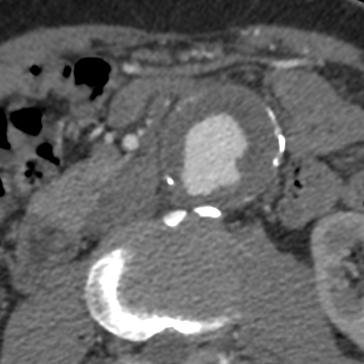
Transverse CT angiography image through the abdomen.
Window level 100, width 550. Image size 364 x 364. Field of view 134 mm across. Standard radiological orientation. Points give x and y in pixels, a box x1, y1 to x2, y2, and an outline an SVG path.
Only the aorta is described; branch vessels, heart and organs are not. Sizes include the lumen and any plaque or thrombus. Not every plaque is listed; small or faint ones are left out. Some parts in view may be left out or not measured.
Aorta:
Abdominal aorta x1=162 y1=85 x2=285 y2=212: aneurysmal dilatation, diameter about 46 mm. Patent lumen: outline M219 115L230 117L245 141L241 156L234 159L238 179L232 183H219L206 194H191L182 177L186 164V137L197 124Z. Non-calcified wall material: (x=254, y=124), near 40 HU. Calcified plaque: (x=170, y=181), on the right posterior side; (x=282, y=142), on the left side.
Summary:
Aneurysm of the abdominal aorta. Calcified and non-calcified wall material.